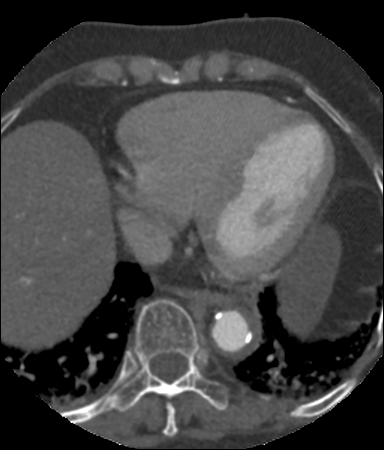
Axial CT angiography image of the chest.
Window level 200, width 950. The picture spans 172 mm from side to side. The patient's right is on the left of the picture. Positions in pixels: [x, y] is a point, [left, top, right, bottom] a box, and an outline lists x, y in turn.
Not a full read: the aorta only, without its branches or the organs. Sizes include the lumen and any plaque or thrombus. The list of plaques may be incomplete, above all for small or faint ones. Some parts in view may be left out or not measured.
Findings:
Descending aorta [212, 308, 258, 356]: not aneurysmal, dissected or narrowed, about 22 mm across. Patent lumen: outline [228, 311, 236, 311, 245, 321, 245, 333, 242, 341, 238, 342, 240, 347, 237, 350, 224, 350, 218, 346, 213, 336, 216, 320]. Non-calcified plaque or thrombus: outline [237, 308, 245, 309, 255, 318, 258, 335, 254, 345, 246, 353, 230, 356, 228, 351, 237, 351, 252, 339, 254, 327, 246, 323], on the left side. Wall calcification: [218, 316], along the right anterior wall; [248, 338], along the left wall.
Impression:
No aneurysm, dissection or stenosis here. Atherosclerosis, with calcified and non-calcified wall material.